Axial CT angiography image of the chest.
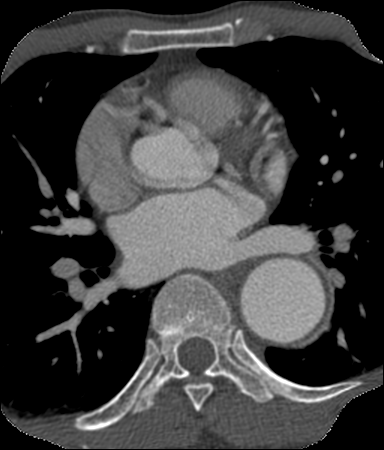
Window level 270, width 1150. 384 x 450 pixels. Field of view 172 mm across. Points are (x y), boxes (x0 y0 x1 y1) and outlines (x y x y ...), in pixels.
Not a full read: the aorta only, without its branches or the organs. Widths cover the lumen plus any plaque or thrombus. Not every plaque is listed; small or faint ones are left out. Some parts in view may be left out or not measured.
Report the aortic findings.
Descending aorta (242 260 323 341): aneurysmal dilatation, diameter about 37 mm. Contrast-filled lumen: about 410 HU.